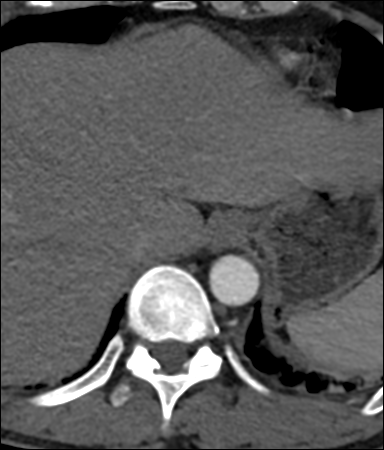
CT angiography of the chest, axial slice.
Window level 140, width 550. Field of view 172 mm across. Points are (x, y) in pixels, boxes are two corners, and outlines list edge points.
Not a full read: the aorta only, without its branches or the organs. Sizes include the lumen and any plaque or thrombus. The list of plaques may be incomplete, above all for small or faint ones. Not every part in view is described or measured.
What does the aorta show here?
Descending aorta (212, 257)-(257, 303): not aneurysmal, dissected or narrowed, about 21 mm across. Patent lumen: about 260 HU.